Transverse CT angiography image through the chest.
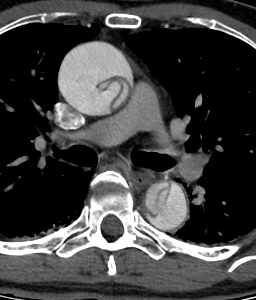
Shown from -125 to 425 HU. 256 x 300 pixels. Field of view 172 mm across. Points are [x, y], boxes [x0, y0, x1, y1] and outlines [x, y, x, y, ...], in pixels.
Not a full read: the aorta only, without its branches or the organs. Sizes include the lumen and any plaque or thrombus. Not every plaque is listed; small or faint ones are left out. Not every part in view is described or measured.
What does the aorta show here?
[{"segment": "ascending aorta", "location": "[59, 42, 132, 114]", "finding": "dissected and aneurysmal", "size": "measuring 49 by 48 mm", "true lumen": "outline [125, 84, 127, 86, 127, 93, 125, 97, 114, 106], on the left posterior side", "false lumen": "[86, 68], nearly circumferential, near 260 HU"},
{"segment": "descending thoracic aorta", "location": "[146, 183, 186, 229]", "finding": "dissected, with a true and a false lumen", "size": "33 x 27 mm", "true lumen": "outline [159, 183, 168, 183, 168, 187, 163, 187, 156, 193, 157, 197, 154, 201, 156, 203, 154, 207, 156, 209, 158, 208, 159, 211, 153, 213, 146, 205, 146, 198, 149, 189, 153, 185], on the right anterior side, about 220 HU", "false lumen": "[172, 213], along the left posterior wall, near 260 HU"}]
Stanford type A dissection, since it involves the ascending aorta.